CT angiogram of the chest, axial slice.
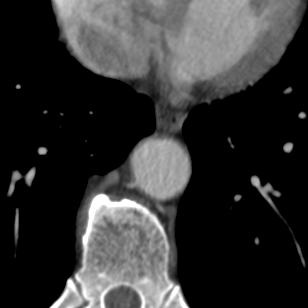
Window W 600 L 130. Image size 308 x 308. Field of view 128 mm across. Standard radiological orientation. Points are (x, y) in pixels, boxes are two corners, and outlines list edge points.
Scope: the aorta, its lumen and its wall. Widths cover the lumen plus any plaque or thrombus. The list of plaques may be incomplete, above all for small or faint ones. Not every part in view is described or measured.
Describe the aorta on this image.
Descending aorta (133, 140)-(189, 198): not aneurysmal, dissected or narrowed, diameter about 24 mm.